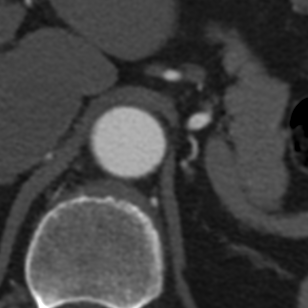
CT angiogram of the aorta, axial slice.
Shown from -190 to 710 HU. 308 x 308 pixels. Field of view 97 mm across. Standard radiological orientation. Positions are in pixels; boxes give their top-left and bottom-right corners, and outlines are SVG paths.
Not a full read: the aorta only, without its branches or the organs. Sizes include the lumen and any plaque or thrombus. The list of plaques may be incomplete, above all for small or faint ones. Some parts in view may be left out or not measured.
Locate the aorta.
Outline M118 107L144 111L157 122L163 134L161 158L139 176H119L109 171L94 152L92 135L96 122Z.
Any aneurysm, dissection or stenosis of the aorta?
Not aneurysmal, dissected or narrowed.
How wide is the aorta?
About 22 mm across.
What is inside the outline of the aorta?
Contrast-filled lumen: near 420 HU.